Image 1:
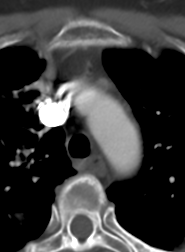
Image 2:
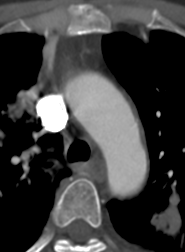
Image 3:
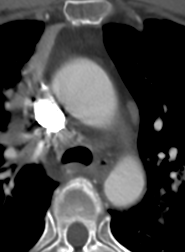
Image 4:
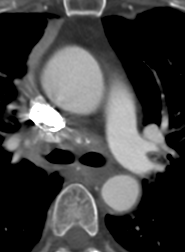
Consecutive axial CT angiography images running from head to feet.
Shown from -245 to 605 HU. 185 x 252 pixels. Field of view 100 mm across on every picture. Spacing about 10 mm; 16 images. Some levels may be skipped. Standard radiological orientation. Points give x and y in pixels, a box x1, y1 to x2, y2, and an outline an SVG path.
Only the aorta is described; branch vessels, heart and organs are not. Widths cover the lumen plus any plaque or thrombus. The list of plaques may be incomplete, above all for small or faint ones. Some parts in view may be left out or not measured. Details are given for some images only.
Image 1. Aortic arch x1=85 y1=89 x2=137 y2=168: single lumen, without aneurysm or stenosis, seen along its length, about 20 mm in width.
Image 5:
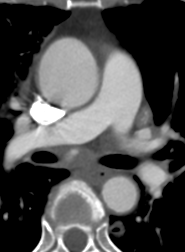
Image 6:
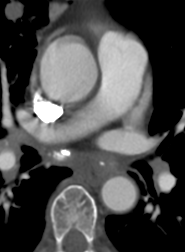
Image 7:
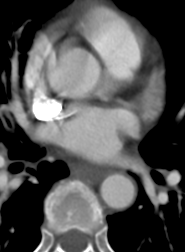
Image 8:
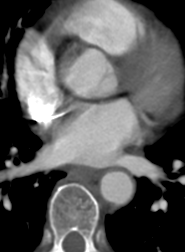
Image 5. Ascending aorta x1=40 y1=38 x2=96 y2=108: single lumen, without aneurysm or stenosis, about 34 mm across. Descending thoracic aorta x1=103 y1=178 x2=134 y2=211: single lumen, without aneurysm or stenosis, measuring 19 by 17 mm.
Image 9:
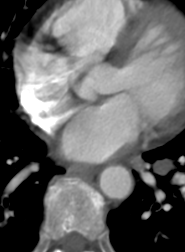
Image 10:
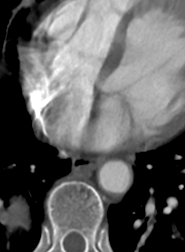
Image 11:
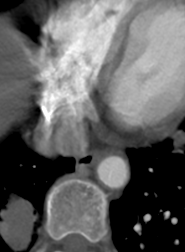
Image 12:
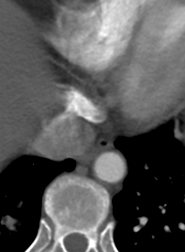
Image 10. Descending thoracic aorta x1=101 y1=161 x2=128 y2=191: not aneurysmal, dissected or narrowed, 17 x 15 mm.
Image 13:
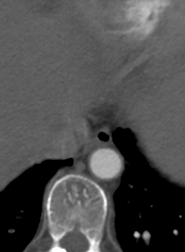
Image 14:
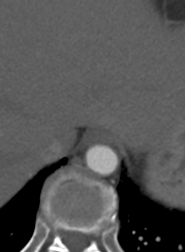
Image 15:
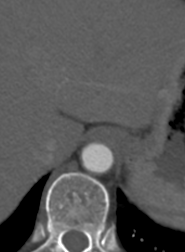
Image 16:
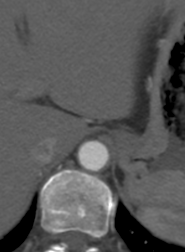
Image 13. Aorta x1=91 y1=149 x2=120 y2=177: no aneurysm, dissection or stenosis, measuring 16 by 16 mm.
Summary:
No aneurysm, dissection or stenosis on these images. Atherosclerosis, with non-calcified plaque or thrombus.